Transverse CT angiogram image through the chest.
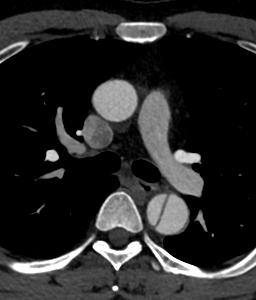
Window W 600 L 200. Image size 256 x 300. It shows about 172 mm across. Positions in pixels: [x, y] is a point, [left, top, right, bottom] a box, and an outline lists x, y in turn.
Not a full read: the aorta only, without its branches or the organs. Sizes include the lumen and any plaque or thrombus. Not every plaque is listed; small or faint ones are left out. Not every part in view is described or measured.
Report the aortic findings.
Ascending aorta [93, 81, 136, 120]: no aneurysm, dissection or stenosis, about 28 mm across. Patent lumen: near 290 HU.
Descending thoracic aorta [148, 195, 187, 233]: dissection, about 27 mm across. True lumen: outline [158, 195, 165, 195, 165, 197, 158, 218, 155, 224, 152, 224, 148, 218, 148, 205, 151, 200], along the right anterior wall, about 290 HU. False lumen: [174, 216], on the left posterior side, near 290 HU.
The ascending aorta is spared here and on the rest of the scan: Stanford type B.